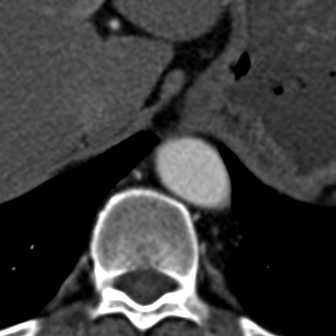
Axial CT angiography image of the chest.
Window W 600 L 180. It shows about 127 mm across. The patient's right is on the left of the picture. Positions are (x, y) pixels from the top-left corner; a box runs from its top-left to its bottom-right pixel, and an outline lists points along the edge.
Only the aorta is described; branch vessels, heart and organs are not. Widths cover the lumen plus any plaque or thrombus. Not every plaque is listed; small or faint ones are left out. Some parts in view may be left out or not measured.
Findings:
Descending aorta (159, 141)-(224, 203): not aneurysmal, dissected or narrowed, about 20 mm wide, cut at a slant. Lumen: near 280 HU.
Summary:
No aneurysm, dissection or stenosis here.